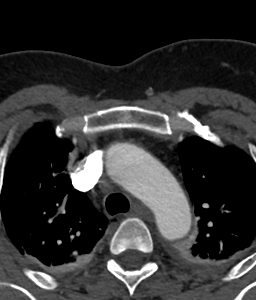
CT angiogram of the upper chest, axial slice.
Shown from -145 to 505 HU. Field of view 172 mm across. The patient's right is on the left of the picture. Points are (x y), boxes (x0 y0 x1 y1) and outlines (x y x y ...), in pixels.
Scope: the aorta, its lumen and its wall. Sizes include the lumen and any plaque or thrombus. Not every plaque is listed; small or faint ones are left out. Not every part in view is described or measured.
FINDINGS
Aortic arch outline (119 144 134 146 148 154 158 162 177 183 186 201 189 213 188 229 181 236 174 238 165 236 160 230 156 214 151 207 109 173 108 151 113 146): unremarkable, cut lengthwise, about 27 mm wide.
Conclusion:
Normal aorta here.